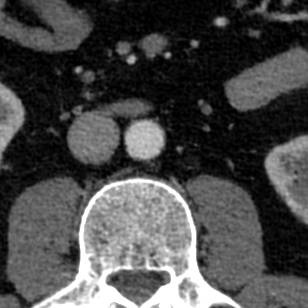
Axial CT image of the abdomen.
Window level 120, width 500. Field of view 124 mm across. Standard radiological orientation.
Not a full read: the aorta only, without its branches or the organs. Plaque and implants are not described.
In view: abdominal aorta.
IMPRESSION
Arterial phase. The aortic blood measures about 230 HU. Normal aorta.